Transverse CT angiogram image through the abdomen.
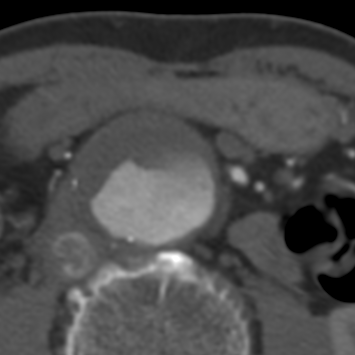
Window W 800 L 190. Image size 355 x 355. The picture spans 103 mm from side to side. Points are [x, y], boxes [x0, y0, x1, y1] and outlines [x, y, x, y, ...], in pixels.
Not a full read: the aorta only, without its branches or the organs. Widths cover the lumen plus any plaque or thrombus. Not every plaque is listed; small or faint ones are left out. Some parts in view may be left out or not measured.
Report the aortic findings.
Abdominal aorta [78, 113, 215, 250]: aneurysmal dilatation, about 40 mm across. Patent lumen: [148, 205], on the posterior side. Non-calcified wall material: [156, 146], on the anterior side, about 40 HU.